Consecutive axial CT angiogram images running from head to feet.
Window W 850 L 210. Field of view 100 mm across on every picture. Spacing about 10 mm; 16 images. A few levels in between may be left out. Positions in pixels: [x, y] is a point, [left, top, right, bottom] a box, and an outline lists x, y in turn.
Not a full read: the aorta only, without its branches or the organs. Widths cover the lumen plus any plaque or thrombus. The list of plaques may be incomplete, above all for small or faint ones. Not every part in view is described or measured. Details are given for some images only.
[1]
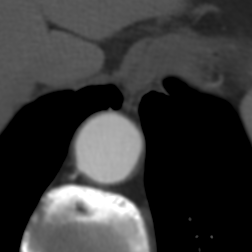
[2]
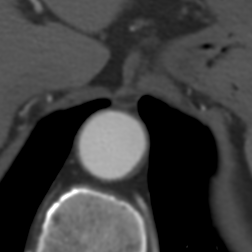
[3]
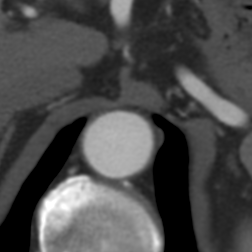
Image 3. Aorta [83, 112, 151, 177]: not aneurysmal, dissected or narrowed, diameter about 27 mm.
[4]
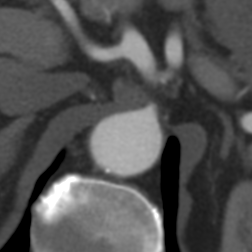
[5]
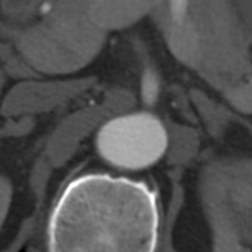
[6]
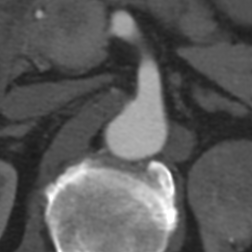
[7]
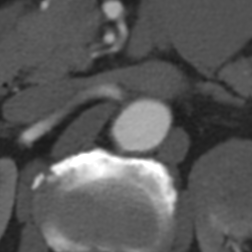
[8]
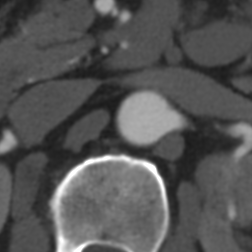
Image 4. Aorta [91, 111, 160, 174]: no aneurysm, dissection or stenosis, about 27 mm across.
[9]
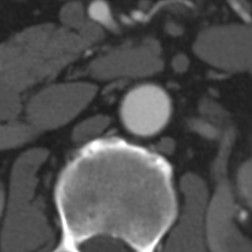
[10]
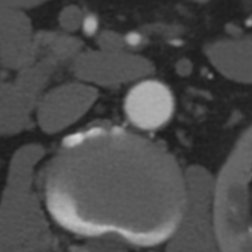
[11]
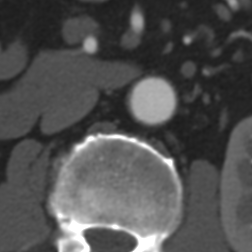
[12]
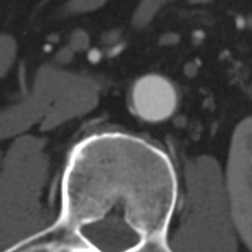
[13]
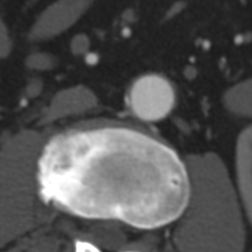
Image 9. Abdominal aorta [122, 85, 168, 133]: single lumen, without aneurysm or stenosis, about 19 mm across.
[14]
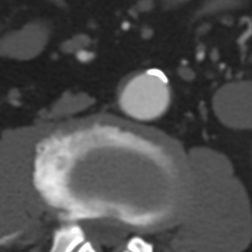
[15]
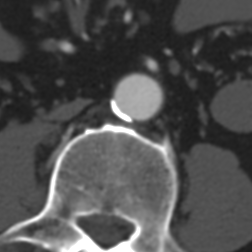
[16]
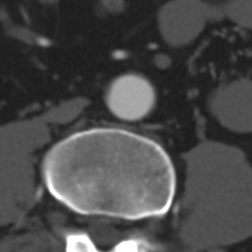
Image 14. Abdominal aorta [117, 69, 168, 118]: no aneurysm, dissection or stenosis, 21 x 20 mm. Contrast-filled lumen: [144, 98]. Non-calcified plaque or thrombus: [130, 75], along the right anterior wall. Wall calcification: [156, 72], along the left anterior wall.
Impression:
No aneurysm, dissection or stenosis on these images. Atherosclerosis, with calcified and non-calcified wall material.